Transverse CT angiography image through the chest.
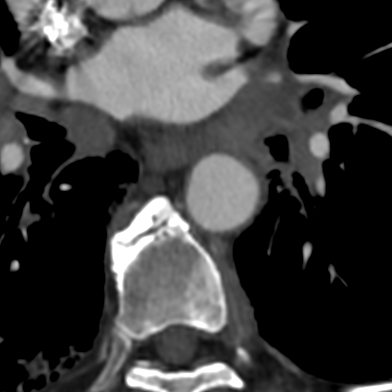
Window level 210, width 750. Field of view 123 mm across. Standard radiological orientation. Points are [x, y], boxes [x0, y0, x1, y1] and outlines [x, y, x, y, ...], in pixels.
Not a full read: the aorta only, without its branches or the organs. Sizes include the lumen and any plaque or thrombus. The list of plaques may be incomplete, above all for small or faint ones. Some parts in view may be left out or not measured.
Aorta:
Descending aorta [189, 157, 257, 229]: no aneurysm, dissection or stenosis, measuring 23 by 21 mm.
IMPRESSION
No aneurysm, dissection or stenosis here.